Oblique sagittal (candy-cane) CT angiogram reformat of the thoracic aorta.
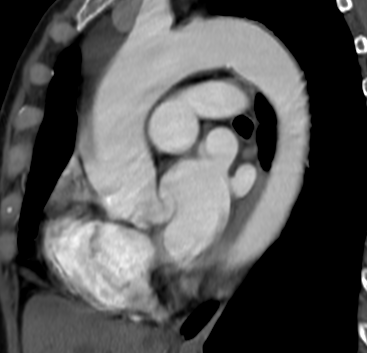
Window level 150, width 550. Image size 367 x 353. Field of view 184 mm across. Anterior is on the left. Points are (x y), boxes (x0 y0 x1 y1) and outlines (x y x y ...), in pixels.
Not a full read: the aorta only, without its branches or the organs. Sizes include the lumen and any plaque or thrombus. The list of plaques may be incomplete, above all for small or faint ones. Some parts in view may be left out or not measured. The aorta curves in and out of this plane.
Aorta:
Aorta from the ascending part to the descending thoracic part (83 20 313 264): no aneurysm, dissection or stenosis, up to about 30 mm wide on this picture. Non-calcified plaque or thrombus: outline (275 143 279 144 279 153 275 163 269 169 268 163 274 156); outline (264 93 273 101 279 116 279 124 274 123 274 113 268 106 268 100 263 98); outline (305 143 312 143 313 149 310 151 308 168 302 169 302 153).
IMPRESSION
No aneurysm, dissection or stenosis here. Atherosclerosis, with non-calcified plaque or thrombus.